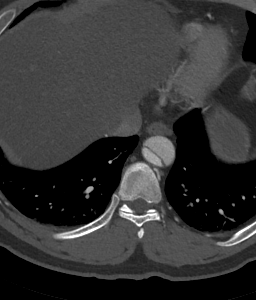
Transverse CT angiogram image through the chest.
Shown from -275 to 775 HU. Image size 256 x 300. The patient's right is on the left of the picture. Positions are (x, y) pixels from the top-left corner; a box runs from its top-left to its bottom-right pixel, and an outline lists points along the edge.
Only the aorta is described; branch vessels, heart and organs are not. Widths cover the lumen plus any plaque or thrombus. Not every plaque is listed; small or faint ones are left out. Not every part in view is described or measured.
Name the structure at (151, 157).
True lumen of the descending aorta.
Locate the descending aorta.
Outline (155, 136) (164, 137) (172, 144) (174, 156) (168, 164) (153, 165) (143, 155) (143, 144) (149, 138).
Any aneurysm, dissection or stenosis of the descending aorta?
Dissected, with a true and a false lumen.
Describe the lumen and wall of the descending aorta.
True lumen: outline (144, 147) (151, 150) (160, 159) (161, 165) (156, 165) (144, 157) (142, 152), along the right posterior wall. False lumen: outline (155, 136) (164, 137) (172, 144) (174, 156) (168, 164) (166, 164) (161, 157) (147, 145) (143, 145) (149, 138), along the left anterior wall, about 310 HU.